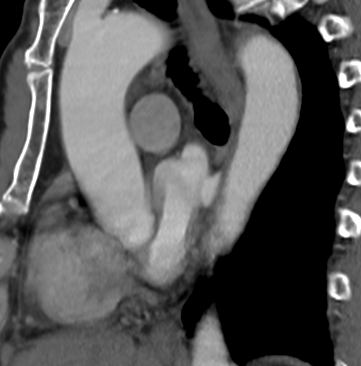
Oblique sagittal (candy-cane) CT angiogram reformat of the thoracic aorta.
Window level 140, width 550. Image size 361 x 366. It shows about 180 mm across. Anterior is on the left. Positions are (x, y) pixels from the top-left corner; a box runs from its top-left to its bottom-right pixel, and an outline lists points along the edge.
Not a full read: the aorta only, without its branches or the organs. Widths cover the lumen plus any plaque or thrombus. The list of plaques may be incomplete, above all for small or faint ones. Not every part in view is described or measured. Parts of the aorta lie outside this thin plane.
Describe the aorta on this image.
[{"segment": "aorta from the ascending part to the arch", "location": "(60, 10)-(165, 174)", "finding": "borderline in width in the ascending part, below aneurysm size; no dissection or stenosis", "size": "up to about 38 mm wide on this picture"},
{"segment": "descending aorta", "location": "outline (256, 35) (277, 42) (292, 62) (296, 119) (274, 169) (249, 205) (243, 231) (232, 244) (219, 246) (222, 258) (219, 251) (211, 263) (213, 212) (245, 111) (246, 76) (239, 50)", "finding": "not aneurysmal, dissected or narrowed", "size": "up to about 26 mm wide on this picture", "non-calcified wall material": "(221, 196); (230, 158)"},
{"segment": "aorta", "location": "(192, 317)-(228, 365)", "finding": "no aneurysm, dissection or stenosis", "size": "only partly in this plane"}]